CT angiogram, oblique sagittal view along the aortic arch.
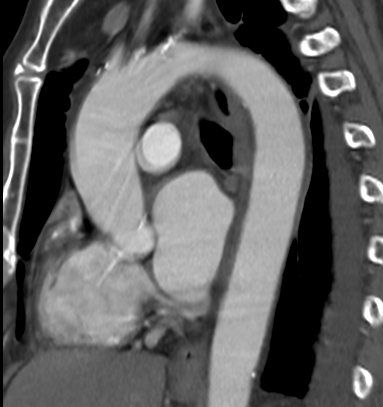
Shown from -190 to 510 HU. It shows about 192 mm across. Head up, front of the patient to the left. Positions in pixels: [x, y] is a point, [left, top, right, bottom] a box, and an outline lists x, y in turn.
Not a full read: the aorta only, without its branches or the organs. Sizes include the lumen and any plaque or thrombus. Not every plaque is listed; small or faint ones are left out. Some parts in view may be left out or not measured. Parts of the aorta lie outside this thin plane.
Aorta:
Aorta from the ascending part to the diaphragm outline [175, 36, 178, 43, 235, 51, 267, 66, 290, 96, 301, 131, 300, 184, 245, 406, 210, 406, 212, 347, 242, 242, 258, 147, 256, 124, 239, 92, 206, 68, 176, 77, 157, 98, 136, 126, 132, 146, 141, 207, 88, 207, 72, 174, 75, 131, 92, 81, 149, 56]: single lumen, without aneurysm or stenosis, up to about 31 mm wide on this picture. Calcified plaque: [167, 45].
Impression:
No aneurysm, dissection or stenosis here. Atherosclerosis, with calcified plaque.